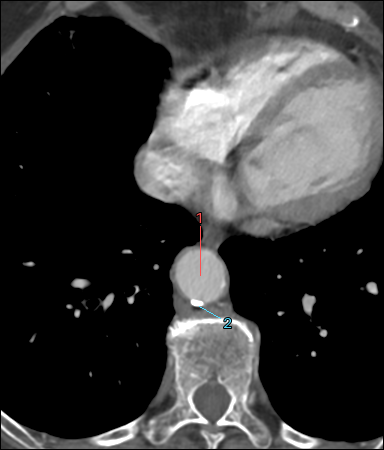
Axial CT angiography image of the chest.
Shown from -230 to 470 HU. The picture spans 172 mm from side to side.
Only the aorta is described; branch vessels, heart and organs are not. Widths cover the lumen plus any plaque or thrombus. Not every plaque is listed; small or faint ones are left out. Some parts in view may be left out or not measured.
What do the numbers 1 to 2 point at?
1. Patent lumen of the descending thoracic aorta.
2. Calcified plaque in the descending thoracic aorta.
No aneurysm, dissection or stenosis here. Atherosclerosis, with aortic wall calcification.